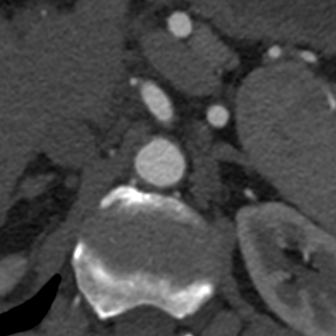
Transverse CT angiogram image through the aorta.
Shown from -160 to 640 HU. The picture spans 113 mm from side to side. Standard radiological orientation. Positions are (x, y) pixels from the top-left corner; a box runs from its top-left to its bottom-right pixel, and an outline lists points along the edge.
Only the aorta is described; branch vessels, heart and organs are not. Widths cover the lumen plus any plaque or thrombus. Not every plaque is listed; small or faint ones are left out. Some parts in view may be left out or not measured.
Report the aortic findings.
[{"segment": "aorta", "location": "outline (156, 139) (167, 141) (181, 157) (181, 174) (173, 182) (155, 184) (137, 170) (139, 154)", "finding": "unremarkable", "size": "about 15 mm across"}]